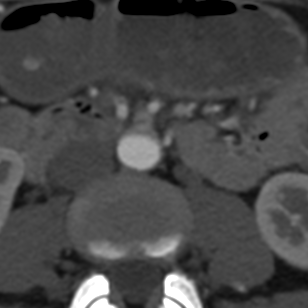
Transverse CT angiography image through the abdomen.
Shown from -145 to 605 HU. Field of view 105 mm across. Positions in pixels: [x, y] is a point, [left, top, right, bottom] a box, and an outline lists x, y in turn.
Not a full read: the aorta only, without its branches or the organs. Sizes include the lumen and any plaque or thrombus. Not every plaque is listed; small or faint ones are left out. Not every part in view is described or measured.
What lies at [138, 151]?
Patent lumen of the abdominal aorta.
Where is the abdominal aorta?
[119, 134, 160, 169].
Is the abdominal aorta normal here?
Not aneurysmal, dissected or narrowed.
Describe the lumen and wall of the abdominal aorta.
Patent lumen: near 330 HU.
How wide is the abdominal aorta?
15 x 12 mm.